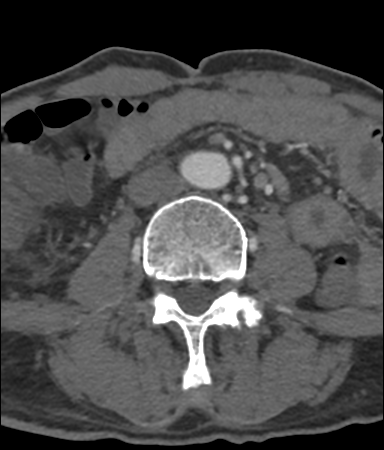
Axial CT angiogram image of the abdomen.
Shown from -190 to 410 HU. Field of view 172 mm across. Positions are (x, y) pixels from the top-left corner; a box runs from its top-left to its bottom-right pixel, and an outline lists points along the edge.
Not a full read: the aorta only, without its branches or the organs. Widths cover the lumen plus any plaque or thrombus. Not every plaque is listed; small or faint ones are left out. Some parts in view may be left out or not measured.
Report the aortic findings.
Abdominal aorta outline (192, 153) (223, 155) (230, 167) (228, 181) (215, 188) (204, 188) (190, 183) (183, 176) (182, 163): no aneurysm, dissection or stenosis, short axis about 16 mm (oblique cut). Lumen: near 210 HU.